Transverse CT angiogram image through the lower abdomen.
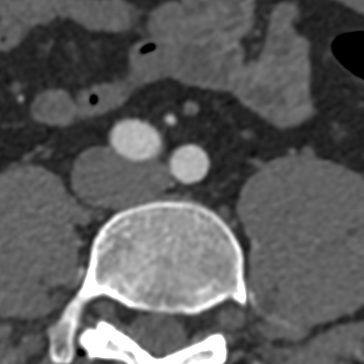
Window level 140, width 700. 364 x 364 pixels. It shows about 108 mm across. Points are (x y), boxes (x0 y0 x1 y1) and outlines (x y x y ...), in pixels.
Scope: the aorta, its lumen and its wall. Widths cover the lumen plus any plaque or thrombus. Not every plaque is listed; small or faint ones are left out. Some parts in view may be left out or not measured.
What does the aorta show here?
Right iliac artery (113 121 157 159): single lumen, without aneurysm or stenosis, short axis about 11 mm (oblique cut). Patent lumen: about 280 HU.
Left iliac artery (172 146 207 181): not aneurysmal, dissected or narrowed, measuring 11 by 10 mm. Patent lumen: near 280 HU.